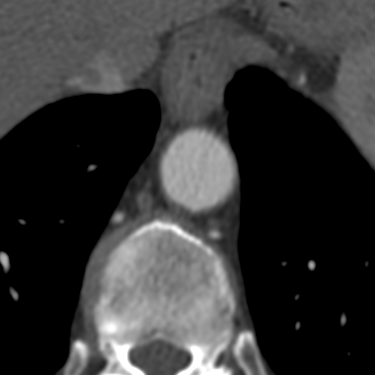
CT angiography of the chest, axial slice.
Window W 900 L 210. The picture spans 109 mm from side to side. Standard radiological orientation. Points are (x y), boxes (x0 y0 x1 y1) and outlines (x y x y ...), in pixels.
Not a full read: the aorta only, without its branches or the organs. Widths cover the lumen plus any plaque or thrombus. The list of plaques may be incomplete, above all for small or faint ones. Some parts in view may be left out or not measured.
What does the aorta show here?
Descending thoracic aorta outline (186 131 210 133 231 158 231 187 205 208 189 208 175 201 163 184 163 156): single lumen, without aneurysm or stenosis, 23 x 21 mm.